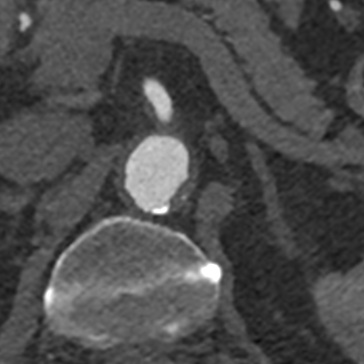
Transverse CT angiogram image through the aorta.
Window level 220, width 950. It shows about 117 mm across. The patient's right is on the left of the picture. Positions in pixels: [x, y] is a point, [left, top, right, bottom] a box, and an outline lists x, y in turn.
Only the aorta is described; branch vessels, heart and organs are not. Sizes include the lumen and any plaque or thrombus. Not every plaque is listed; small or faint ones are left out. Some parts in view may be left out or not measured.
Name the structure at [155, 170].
Contrast-filled lumen of the aorta.
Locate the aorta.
[126, 136, 188, 214].
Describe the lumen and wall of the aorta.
Contrast-filled lumen: about 420 HU. Wall calcification: [164, 209], on the posterior side.
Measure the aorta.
Short axis about 19 mm (oblique cut).
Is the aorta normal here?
Single lumen, without aneurysm or stenosis.